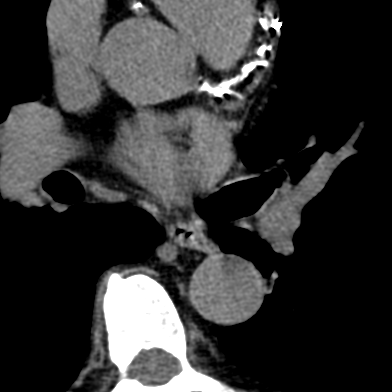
Transverse CT image through the chest.
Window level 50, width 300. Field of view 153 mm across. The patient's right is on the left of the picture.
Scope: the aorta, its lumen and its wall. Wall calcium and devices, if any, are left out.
In view: proximal ascending aorta and descending thoracic aorta.
Non-contrast CT. The aortic blood measures about 40 HU.